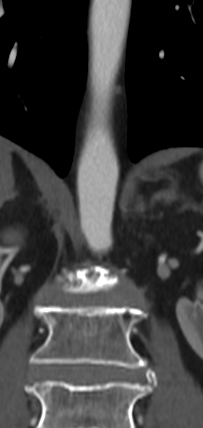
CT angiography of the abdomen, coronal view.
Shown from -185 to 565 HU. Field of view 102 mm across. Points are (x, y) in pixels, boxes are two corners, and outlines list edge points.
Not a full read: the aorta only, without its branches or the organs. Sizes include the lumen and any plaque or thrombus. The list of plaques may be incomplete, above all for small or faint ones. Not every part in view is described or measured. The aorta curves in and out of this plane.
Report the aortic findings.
Aorta from the descending thoracic part to the diaphragm (92, 0)-(127, 110): single lumen, without aneurysm or stenosis, cut off-center by this plane.
Abdominal aorta (79, 127)-(116, 248): not aneurysmal, dissected or narrowed, greatest width here about 18 mm.